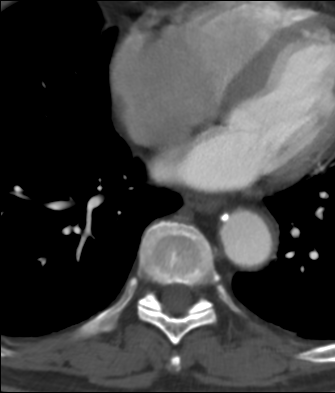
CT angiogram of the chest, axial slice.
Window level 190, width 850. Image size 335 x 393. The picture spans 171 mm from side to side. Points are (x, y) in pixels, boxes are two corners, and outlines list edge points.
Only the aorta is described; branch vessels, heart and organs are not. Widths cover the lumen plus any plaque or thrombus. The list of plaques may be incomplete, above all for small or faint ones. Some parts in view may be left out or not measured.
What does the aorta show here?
Descending aorta: outline (243, 208) (261, 211) (271, 220) (277, 232) (277, 242) (271, 255) (261, 264) (253, 266) (235, 264) (224, 254) (219, 243) (221, 217)
- finding: not aneurysmal, dissected or narrowed
- size: about 30 mm across
- patent lumen: (246, 239)
- non-calcified wall material: (272, 230), on the left anterior side, about 40 HU
- calcified plaque: (225, 217), on the right anterior side